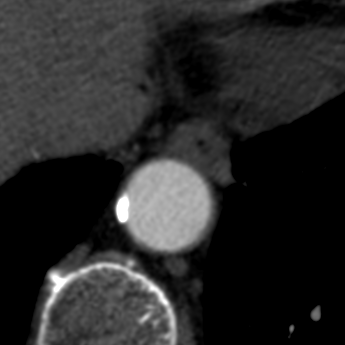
Transverse CT angiogram image through the chest.
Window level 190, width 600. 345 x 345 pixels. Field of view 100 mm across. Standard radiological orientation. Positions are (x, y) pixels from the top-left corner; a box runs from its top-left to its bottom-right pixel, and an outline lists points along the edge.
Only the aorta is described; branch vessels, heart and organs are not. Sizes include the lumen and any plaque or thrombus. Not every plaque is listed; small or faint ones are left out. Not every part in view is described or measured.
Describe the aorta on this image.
Descending aorta outline (157, 161) (175, 161) (191, 168) (205, 184) (210, 201) (205, 225) (189, 243) (175, 250) (152, 248) (117, 220) (117, 201) (131, 180): not aneurysmal, dissected or narrowed, about 26 mm across. Patent lumen: about 290 HU. Calcified plaque: (122, 213), along the right wall.